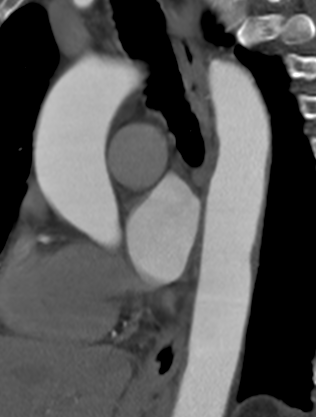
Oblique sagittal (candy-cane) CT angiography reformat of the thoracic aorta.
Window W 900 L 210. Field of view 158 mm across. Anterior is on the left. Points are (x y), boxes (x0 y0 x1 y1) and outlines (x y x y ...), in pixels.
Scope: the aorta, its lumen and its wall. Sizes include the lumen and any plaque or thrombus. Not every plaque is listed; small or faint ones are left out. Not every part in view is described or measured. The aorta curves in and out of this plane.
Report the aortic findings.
Ascending aorta: (37 58 135 223)
- finding: no aneurysm, dissection or stenosis
- size: up to about 33 mm wide on this picture
Aorta from the descending thoracic part to the diaphragm: outline (216 62 233 67 251 81 265 119 267 168 258 205 260 225 254 266 249 269 245 317 222 411 220 416 176 416 190 362 197 297 203 280 201 270 212 165 221 155 217 109 210 79 211 65)
- finding: not aneurysmal, dissected or narrowed
- size: greatest width here about 26 mm
- non-calcified plaque or thrombus: (214 167); (252 255)